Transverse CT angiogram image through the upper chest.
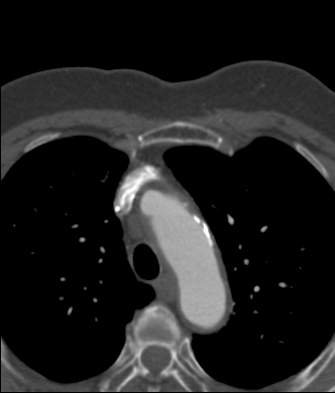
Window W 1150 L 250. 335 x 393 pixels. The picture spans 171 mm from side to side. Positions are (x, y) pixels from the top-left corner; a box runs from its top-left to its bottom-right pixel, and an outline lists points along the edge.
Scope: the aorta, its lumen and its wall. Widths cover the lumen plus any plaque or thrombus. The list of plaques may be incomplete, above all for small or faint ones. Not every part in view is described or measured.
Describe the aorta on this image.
Aortic arch outline (148, 190) (159, 191) (163, 194) (172, 191) (181, 193) (205, 222) (222, 258) (230, 294) (230, 309) (222, 324) (210, 332) (191, 328) (179, 315) (177, 275) (159, 246) (151, 220) (141, 211) (140, 207) (141, 198): no aneurysm, dissection or stenosis, cut lengthwise, about 26 mm wide. Non-calcified plaque or thrombus: (180, 196); (221, 269); (227, 308). Wall calcification: (206, 231).